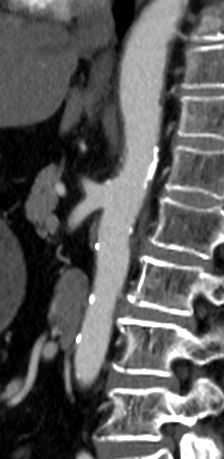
Sagittal CT angiogram reformat of the abdominal aorta.
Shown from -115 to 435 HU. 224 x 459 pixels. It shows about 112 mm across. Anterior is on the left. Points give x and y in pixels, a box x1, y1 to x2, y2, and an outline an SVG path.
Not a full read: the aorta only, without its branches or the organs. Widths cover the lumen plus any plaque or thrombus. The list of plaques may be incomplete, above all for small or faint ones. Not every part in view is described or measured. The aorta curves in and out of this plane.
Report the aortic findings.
Aorta from the descending thoracic part to the abdominal part outline M154 0L187 3L166 44L155 171L129 236V262L112 312L103 363L92 381L83 383L76 378V339L95 282L101 202L105 185L119 175L125 158L121 63L135 24Z: no aneurysm, dissection or stenosis, greatest width here about 22 mm. Calcified plaque: (x=78, y=338); (x=91, y=299); (x=97, y=246); (x=153, y=166).